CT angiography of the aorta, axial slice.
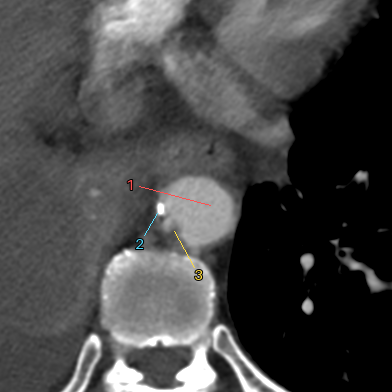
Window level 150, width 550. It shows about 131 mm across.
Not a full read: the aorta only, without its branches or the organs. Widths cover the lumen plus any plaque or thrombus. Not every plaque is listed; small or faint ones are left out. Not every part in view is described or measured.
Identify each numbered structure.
1. Patent lumen of the aorta.
2. Wall calcification in the aorta.
3. Non-calcified wall material in the aorta.
No aneurysm, dissection or stenosis here. Atherosclerosis, with calcified and non-calcified wall material.